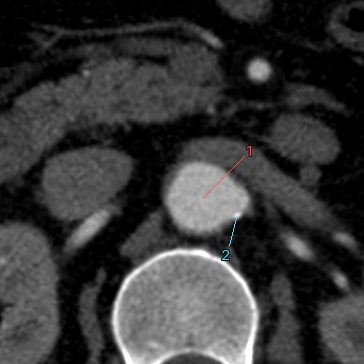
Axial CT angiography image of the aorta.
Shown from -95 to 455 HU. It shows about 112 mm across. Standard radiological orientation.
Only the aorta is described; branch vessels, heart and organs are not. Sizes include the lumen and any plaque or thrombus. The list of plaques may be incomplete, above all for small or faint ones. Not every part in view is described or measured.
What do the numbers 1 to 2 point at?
1. Lumen of the aorta.
2. Wall calcification in the aorta.
No aneurysm, dissection or stenosis here. Atherosclerosis, with aortic wall calcification.